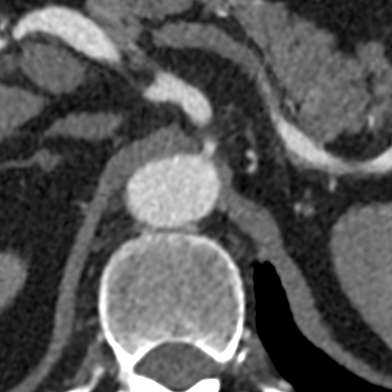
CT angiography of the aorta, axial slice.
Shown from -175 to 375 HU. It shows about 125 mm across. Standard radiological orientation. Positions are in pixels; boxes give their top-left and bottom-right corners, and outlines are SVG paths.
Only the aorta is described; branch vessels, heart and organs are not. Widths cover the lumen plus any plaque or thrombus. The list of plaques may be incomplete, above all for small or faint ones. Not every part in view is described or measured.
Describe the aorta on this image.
Aorta: x1=128 y1=156 x2=217 y2=225
- finding: no aneurysm, dissection or stenosis
- size: short axis about 22 mm (oblique cut)
- patent lumen: about 240 HU